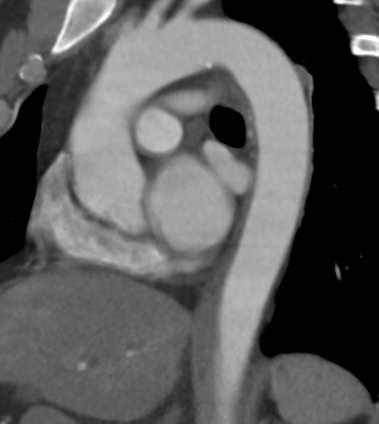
CT angiogram, oblique sagittal view along the aortic arch.
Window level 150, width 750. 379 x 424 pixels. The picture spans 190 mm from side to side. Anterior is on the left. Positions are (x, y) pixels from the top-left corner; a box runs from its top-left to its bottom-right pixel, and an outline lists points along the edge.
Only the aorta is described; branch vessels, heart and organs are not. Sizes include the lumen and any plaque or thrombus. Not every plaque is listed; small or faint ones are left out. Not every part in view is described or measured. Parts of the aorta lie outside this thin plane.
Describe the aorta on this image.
Aorta from the ascending part to the descending thoracic part (72, 7)-(307, 423): no aneurysm, dissection or stenosis, up to about 31 mm wide on this picture.